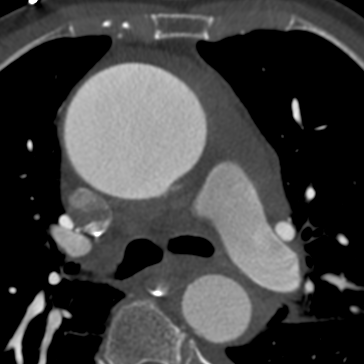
Transverse CT angiography image through the chest.
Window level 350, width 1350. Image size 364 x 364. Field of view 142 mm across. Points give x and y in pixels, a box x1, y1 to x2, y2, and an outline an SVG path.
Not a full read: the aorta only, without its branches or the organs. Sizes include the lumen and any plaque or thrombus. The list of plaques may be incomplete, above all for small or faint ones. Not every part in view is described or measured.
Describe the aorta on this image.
Ascending aorta x1=62 y1=62 x2=209 y2=201: aneurysmal dilatation, about 56 mm across. Contrast-filled lumen: near 580 HU.
Descending thoracic aorta x1=181 y1=274 x2=252 y2=343: single lumen, without aneurysm or stenosis, diameter about 28 mm.